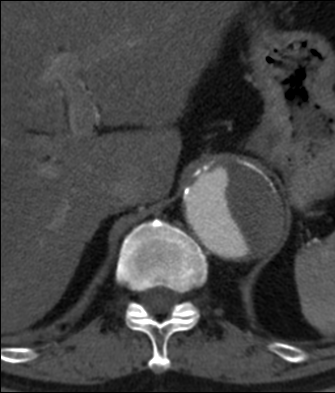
CT angiogram of the aorta, axial slice.
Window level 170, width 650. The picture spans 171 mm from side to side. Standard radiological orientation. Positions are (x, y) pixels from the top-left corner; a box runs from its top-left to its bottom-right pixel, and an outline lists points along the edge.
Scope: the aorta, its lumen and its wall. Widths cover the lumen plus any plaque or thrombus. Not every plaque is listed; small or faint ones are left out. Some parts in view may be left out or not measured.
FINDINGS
Aorta (183, 160)-(286, 261): aneurysmal, 54 x 50 mm. Contrast-filled lumen: outline (219, 168) (226, 173) (227, 180) (223, 198) (226, 201) (227, 212) (246, 247) (245, 253) (238, 256) (226, 256) (208, 248) (195, 232) (187, 217) (184, 200) (189, 187) (194, 185) (203, 172) (211, 173), on the right side, near 240 HU. Non-calcified plaque or thrombus: outline (232, 160) (261, 176) (265, 170) (278, 186) (286, 210) (285, 222) (275, 243) (264, 253) (240, 261) (233, 258) (245, 254) (248, 248) (224, 198) (227, 173) (222, 167) (207, 171) (219, 162), on the left side, near 30 HU. Wall calcification: (186, 191), on the right side.
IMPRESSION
Aneurysm of the aorta. Calcified and non-calcified wall material.